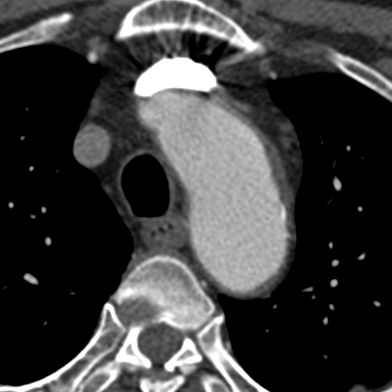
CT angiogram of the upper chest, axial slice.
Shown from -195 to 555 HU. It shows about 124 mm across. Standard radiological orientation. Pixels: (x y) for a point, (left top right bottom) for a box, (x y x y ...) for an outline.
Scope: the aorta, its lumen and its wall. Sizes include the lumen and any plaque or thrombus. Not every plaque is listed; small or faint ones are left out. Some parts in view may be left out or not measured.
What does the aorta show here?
Aortic arch outline (157 91 191 95 225 110 244 121 263 148 270 181 285 204 285 248 276 270 250 289 223 285 197 253 190 227 195 208 193 194 163 149 159 130 142 118 142 100): single lumen, without aneurysm or stenosis, seen along its length, about 30 mm in width. Calcified plaque: (283 214).